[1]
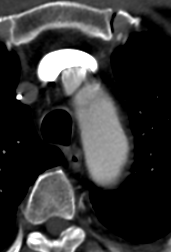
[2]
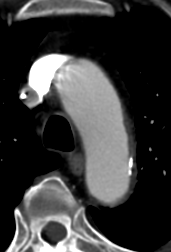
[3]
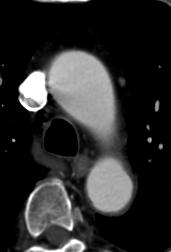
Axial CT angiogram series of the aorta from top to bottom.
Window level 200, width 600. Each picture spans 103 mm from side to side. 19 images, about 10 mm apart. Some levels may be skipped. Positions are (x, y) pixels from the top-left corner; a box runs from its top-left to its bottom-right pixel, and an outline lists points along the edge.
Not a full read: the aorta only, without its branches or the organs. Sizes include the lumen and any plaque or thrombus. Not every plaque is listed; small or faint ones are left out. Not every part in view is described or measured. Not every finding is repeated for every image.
Image 1. Aortic arch (73, 90)-(127, 181): no aneurysm, dissection or stenosis, seen along its length, about 25 mm in width.
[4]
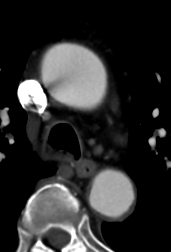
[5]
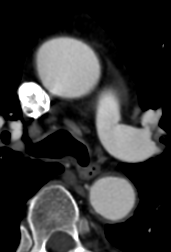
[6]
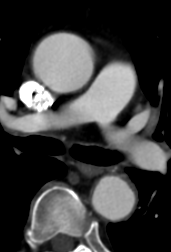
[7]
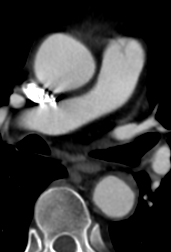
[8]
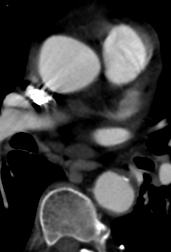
Image 8. Proximal ascending aorta (39, 36)-(99, 91): slightly wide (borderline), with no dissection or stenosis, diameter about 35 mm. Descending aorta (94, 170)-(136, 211): no aneurysm, dissection or stenosis, about 25 mm across. Non-calcified wall material: (129, 176), along the left anterior wall.
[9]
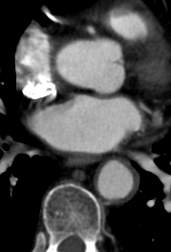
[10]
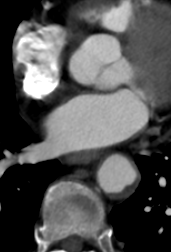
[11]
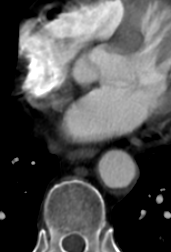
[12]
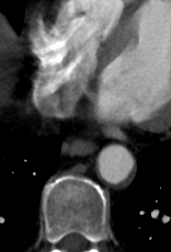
Image 9. Descending aorta (97, 160)-(137, 201): single lumen, without aneurysm or stenosis, 26 x 25 mm. Lumen: (115, 181). Non-calcified wall material: (134, 183), along the left wall.
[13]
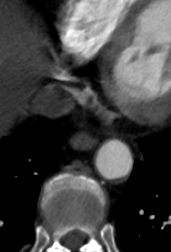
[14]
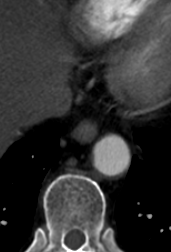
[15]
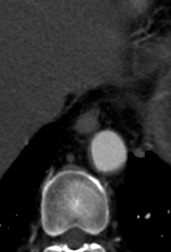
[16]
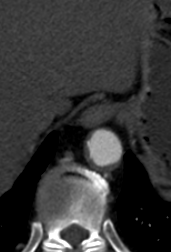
Image 15. Descending aorta (92, 132)-(124, 169): not aneurysmal, dissected or narrowed, 23 x 20 mm.
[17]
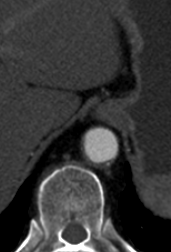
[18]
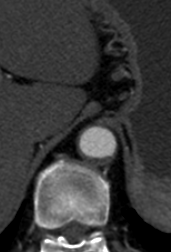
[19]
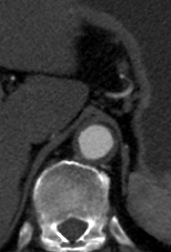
Image 18. Aorta (80, 128)-(114, 162): no aneurysm, dissection or stenosis, diameter about 21 mm. Non-calcified wall material: (93, 159), along the posterior wall.
Summary:
Borderline calibre of the ascending aorta, seen from images 4 to 8. No dissection or stenosis on these images. Atherosclerosis, with calcified plaque and non-calcified plaque or thrombus.